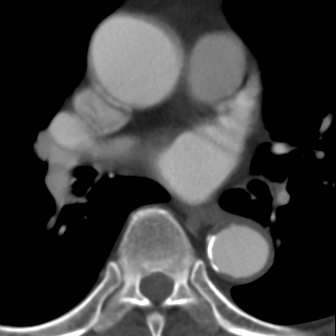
CT angiogram of the chest, axial slice.
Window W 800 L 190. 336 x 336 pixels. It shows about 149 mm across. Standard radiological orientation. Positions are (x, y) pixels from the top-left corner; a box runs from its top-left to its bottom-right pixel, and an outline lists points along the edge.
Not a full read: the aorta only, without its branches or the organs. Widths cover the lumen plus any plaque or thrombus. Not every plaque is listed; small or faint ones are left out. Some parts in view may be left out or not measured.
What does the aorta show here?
Ascending aorta (92, 17)-(178, 103): slightly wide (borderline), with no dissection or stenosis, about 39 mm across.
Descending thoracic aorta (203, 216)-(272, 280): no aneurysm, dissection or stenosis, about 30 mm across. Contrast-filled lumen: (240, 251). Non-calcified wall material: outline (229, 216) (244, 217) (257, 223) (269, 236) (272, 254) (268, 254) (265, 240) (250, 228) (233, 225) (225, 230) (211, 230) (211, 226) (217, 220), along the anterior wall, about 40 HU. Calcified plaque: (209, 250), along the right wall.